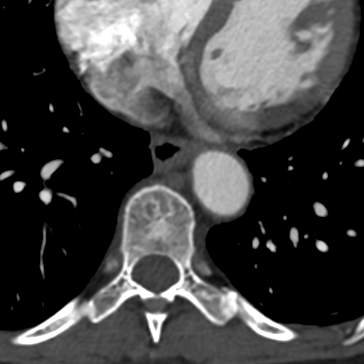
Axial CT angiography image of the chest.
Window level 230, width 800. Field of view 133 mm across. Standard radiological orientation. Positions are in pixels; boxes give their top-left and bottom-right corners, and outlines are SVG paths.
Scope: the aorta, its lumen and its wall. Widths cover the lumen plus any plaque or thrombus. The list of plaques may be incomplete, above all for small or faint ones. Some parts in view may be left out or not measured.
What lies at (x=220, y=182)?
Patent lumen of the descending aorta.
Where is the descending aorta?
Outline M206 151L232 156L246 173V200L232 214H217L210 210L193 190L195 160Z.
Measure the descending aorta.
Short axis about 20 mm (oblique cut).
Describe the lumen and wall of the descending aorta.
Patent lumen: about 390 HU.
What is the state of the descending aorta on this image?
Not aneurysmal, dissected or narrowed.